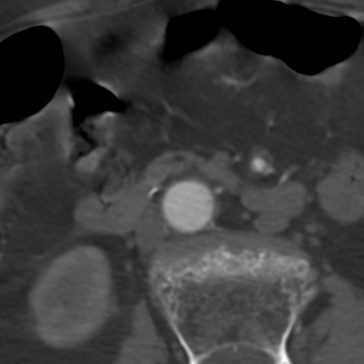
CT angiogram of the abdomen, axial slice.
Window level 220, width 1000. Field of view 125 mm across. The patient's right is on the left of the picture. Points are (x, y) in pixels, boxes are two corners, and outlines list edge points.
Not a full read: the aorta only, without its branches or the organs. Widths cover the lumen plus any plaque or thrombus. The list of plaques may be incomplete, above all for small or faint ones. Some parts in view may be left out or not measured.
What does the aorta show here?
Abdominal aorta outline (179, 183) (198, 183) (216, 199) (214, 213) (196, 229) (174, 225) (164, 211) (166, 195): not aneurysmal, dissected or narrowed, 18 x 16 mm.